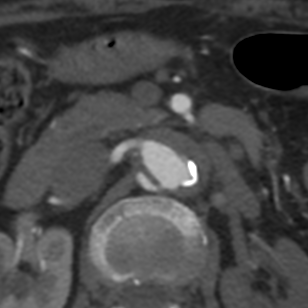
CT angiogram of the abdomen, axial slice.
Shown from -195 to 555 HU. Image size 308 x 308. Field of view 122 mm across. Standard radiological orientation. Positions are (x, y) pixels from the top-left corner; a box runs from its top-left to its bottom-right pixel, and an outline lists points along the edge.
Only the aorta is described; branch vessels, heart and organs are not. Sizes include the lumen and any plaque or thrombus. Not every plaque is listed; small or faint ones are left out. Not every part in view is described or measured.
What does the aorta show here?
Abdominal aorta (123, 124)-(203, 189): dissection, with two lumens, about 23 mm wide, cut at a slant. True lumen: outline (147, 141) (169, 148) (185, 164) (186, 171) (183, 172) (188, 178) (175, 187) (162, 187) (144, 162) (142, 152), on the posterior side. False lumen: (169, 138), on the anterior side, about 60 HU.